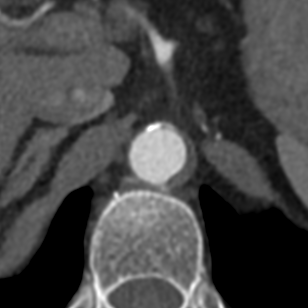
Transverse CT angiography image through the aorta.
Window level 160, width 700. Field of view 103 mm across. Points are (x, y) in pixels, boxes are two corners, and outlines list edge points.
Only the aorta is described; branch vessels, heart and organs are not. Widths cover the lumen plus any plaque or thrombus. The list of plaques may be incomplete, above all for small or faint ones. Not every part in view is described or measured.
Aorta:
Aorta (130, 124)-(195, 187): no aneurysm, dissection or stenosis, diameter about 22 mm. Lumen: outline (166, 128) (171, 128) (181, 138) (185, 161) (158, 185) (142, 179) (134, 171) (130, 150) (138, 136) (144, 140) (156, 130). Non-calcified wall material: (182, 174), on the left posterior side, about 40 HU. Calcified plaque: (151, 128), along the right anterior wall.
Conclusion:
No aneurysm, dissection or stenosis here. Atherosclerosis, with calcified and non-calcified wall material.